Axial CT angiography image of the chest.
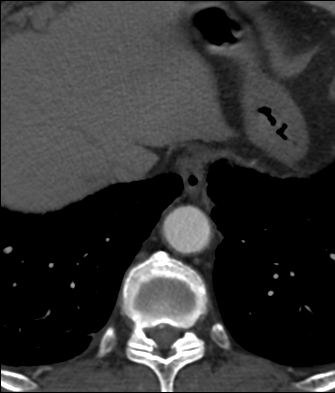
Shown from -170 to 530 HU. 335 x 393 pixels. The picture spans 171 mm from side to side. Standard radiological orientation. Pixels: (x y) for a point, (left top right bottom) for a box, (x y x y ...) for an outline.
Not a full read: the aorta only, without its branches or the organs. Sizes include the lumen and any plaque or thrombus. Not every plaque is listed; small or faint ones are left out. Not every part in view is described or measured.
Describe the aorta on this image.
Descending thoracic aorta (164 207 209 252): not aneurysmal, dissected or narrowed, measuring 24 by 23 mm. Contrast-filled lumen: about 270 HU.